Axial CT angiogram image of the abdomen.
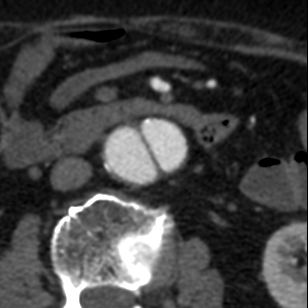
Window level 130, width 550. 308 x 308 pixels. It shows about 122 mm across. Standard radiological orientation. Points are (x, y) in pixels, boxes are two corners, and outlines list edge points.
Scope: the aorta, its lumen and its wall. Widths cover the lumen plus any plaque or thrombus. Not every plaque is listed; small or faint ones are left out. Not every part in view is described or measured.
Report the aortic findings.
Abdominal aorta (107, 120)-(185, 181): dissection, measuring 33 by 23 mm. True lumen: outline (158, 120) (173, 125) (184, 139) (184, 157) (170, 169) (161, 168) (142, 133) (143, 123) (155, 125), on the left side. False lumen: outline (122, 128) (135, 130) (145, 145) (155, 169) (155, 174) (149, 180) (128, 180) (116, 173) (107, 162) (107, 142), on the right side, about 270 HU.